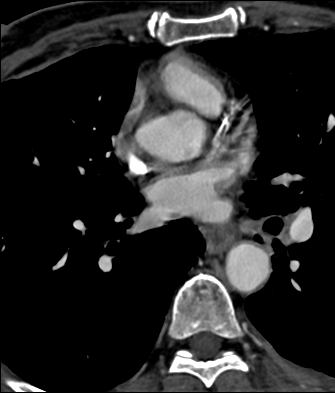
Axial CT angiogram image of the chest.
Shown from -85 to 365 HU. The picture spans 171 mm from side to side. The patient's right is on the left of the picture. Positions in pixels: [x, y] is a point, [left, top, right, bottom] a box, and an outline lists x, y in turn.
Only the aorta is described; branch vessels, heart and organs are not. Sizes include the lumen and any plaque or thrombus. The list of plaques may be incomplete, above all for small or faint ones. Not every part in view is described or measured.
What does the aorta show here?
Descending thoracic aorta outline [240, 244, 252, 244, 268, 255, 269, 273, 251, 291, 242, 291, 234, 287, 227, 276, 228, 253, 234, 246]: single lumen, without aneurysm or stenosis, measuring 25 by 22 mm. Contrast-filled lumen: about 230 HU.